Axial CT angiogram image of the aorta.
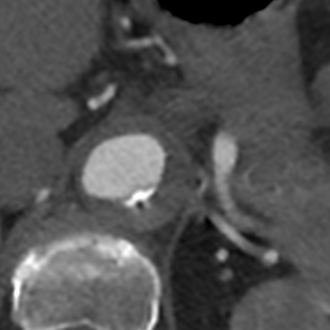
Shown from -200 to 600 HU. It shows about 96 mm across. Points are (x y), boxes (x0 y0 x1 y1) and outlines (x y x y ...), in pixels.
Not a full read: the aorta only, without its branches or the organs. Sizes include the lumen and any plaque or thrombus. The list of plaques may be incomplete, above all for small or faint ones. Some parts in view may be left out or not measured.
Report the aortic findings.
Aorta outline (129 132 152 135 178 158 185 172 182 203 168 219 154 226 124 223 99 198 82 188 82 168 89 154 104 139): dissection, measuring 31 by 26 mm. True lumen: outline (129 132 147 132 158 141 164 154 159 180 153 186 140 187 132 195 90 196 82 188 82 168 89 154 104 139), on the right anterior side. False lumen: outline (167 150 172 158 178 158 185 172 185 195 178 209 154 226 131 226 117 219 103 197 123 197 125 211 147 206 149 199 158 195 154 190), along the left posterior wall, near 60 HU.